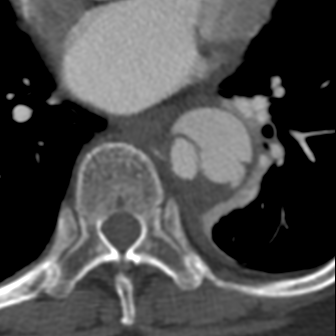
CT angiography of the chest, axial slice.
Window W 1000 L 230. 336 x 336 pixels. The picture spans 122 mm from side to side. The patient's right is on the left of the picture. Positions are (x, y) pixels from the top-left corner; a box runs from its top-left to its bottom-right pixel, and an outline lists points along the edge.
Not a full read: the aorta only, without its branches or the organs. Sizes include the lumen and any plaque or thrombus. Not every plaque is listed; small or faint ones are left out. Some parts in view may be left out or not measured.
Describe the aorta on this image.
Descending aorta: (169, 110)-(250, 198)
- finding: dissected, with a true and a false lumen
- size: about 31 mm across
- true lumen: outline (177, 138) (184, 139) (198, 158) (198, 166) (191, 178) (183, 177) (173, 169) (171, 148), on the right side
- false lumen: outline (207, 110) (228, 112) (242, 123) (248, 134) (250, 159) (241, 162) (244, 172) (235, 184) (208, 177) (199, 166) (201, 147) (191, 137) (175, 129) (175, 123) (184, 114) (199, 114), along the left anterior wall, near 330 HU
- non-calcified plaque or thrombus: outline (187, 188) (220, 188) (223, 192) (219, 198) (193, 198) (185, 192), on the posterior side